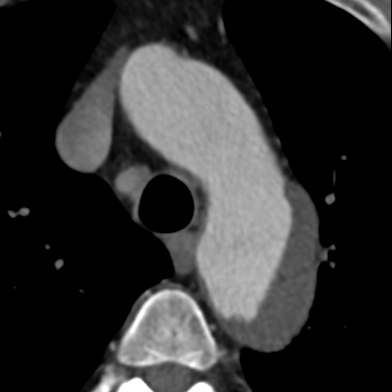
Transverse CT angiogram image through the upper chest.
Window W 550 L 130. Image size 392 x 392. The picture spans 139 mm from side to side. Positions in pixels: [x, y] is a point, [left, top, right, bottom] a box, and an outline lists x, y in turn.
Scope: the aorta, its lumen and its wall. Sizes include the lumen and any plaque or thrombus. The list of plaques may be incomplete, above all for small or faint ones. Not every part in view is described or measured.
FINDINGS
Aortic arch outline [146, 46, 167, 48, 174, 56, 202, 63, 224, 77, 256, 118, 281, 178, 301, 190, 317, 210, 317, 280, 302, 326, 281, 347, 256, 347, 240, 339, 202, 289, 197, 247, 208, 223, 208, 193, 195, 174, 168, 159, 138, 132, 121, 96, 121, 73, 130, 57]: wall partly thickened by non-enhancing material, seen along its length, about 42 mm in width. Lumen: outline [146, 46, 167, 48, 174, 58, 202, 63, 224, 77, 256, 118, 283, 179, 291, 228, 254, 317, 235, 313, 226, 317, 214, 305, 202, 276, 197, 247, 206, 231, 210, 198, 201, 178, 168, 159, 128, 117, 121, 73, 130, 57], near 210 HU. Wall thickening: outline [285, 182, 301, 190, 317, 210, 319, 271, 308, 312, 294, 337, 281, 347, 256, 347, 231, 332, 222, 318, 233, 314, 254, 318, 257, 305, 265, 297, 292, 228, 292, 208, 284, 195].
Impression:
Non-enhancing wall thickening in part of the aortic arch.